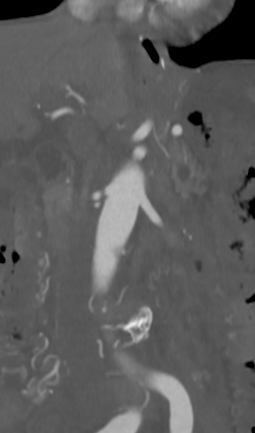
Coronal CT angiogram reformat of the abdominal aorta.
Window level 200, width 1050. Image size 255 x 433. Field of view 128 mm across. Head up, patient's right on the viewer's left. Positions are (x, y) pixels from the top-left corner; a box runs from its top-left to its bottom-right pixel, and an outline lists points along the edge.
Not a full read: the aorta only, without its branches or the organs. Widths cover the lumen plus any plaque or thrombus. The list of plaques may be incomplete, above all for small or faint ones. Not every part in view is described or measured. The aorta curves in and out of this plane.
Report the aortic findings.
Abdominal aorta outline (128, 167) (137, 167) (141, 172) (144, 199) (136, 210) (133, 224) (121, 251) (118, 251) (115, 256) (114, 269) (106, 286) (100, 289) (94, 273) (98, 221) (108, 197) (105, 191) (107, 186): single lumen, without aneurysm or stenosis, greatest width here about 18 mm.